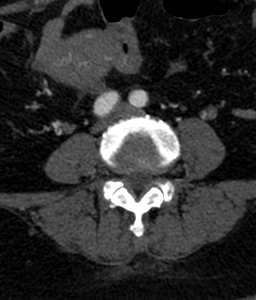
Transverse CT angiography image through the lower abdomen.
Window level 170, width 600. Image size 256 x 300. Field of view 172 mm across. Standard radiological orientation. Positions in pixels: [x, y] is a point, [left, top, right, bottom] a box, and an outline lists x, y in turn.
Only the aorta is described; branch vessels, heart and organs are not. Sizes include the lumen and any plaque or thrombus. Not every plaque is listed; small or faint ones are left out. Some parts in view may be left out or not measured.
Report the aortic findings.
[{"segment": "left iliac artery", "location": "[135, 99]", "finding": "no dissection or stenosis seen"}]